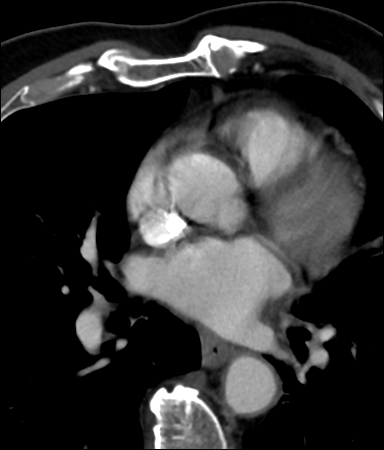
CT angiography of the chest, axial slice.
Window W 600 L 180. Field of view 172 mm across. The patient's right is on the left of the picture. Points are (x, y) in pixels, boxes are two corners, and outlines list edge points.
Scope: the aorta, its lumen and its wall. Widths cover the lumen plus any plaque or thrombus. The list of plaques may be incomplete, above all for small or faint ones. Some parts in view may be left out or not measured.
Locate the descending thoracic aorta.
(216, 351)-(282, 417).
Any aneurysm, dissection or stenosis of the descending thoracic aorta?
Single lumen, without aneurysm or stenosis.
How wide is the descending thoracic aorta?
Diameter about 30 mm.
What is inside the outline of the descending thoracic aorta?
Patent lumen: (250, 382). Non-calcified plaque or thrombus: (222, 377), around most of the circumference.